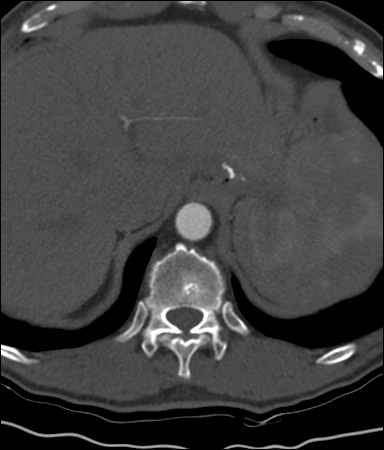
CT angiography of the aorta, axial slice.
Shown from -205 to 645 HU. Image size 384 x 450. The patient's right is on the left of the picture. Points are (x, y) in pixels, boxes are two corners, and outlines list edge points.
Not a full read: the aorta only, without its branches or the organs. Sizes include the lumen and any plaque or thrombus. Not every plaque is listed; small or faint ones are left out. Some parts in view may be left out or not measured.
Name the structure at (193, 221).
Lumen of the aorta.
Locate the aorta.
(177, 203)-(210, 239).
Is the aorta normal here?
No aneurysm, dissection or stenosis.
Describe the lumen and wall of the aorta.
Lumen: near 340 HU.